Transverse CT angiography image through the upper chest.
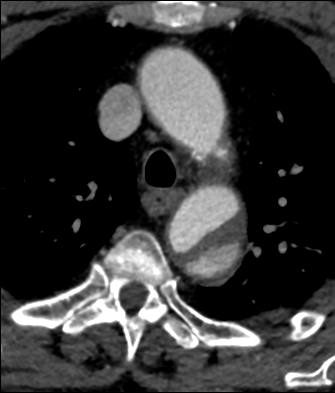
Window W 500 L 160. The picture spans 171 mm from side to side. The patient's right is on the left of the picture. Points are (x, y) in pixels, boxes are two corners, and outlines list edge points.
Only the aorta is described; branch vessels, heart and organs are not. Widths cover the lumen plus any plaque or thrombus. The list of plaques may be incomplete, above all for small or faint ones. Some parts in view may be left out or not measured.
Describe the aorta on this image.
Aortic arch outline (163, 51) (185, 52) (209, 74) (236, 144) (236, 165) (224, 186) (243, 207) (247, 251) (240, 269) (231, 278) (213, 285) (189, 278) (166, 250) (166, 230) (174, 207) (188, 191) (199, 186) (203, 178) (195, 157) (166, 130) (153, 113) (143, 91) (144, 66): partly dissected, cut lengthwise, about 40 mm wide. True lumen: outline (163, 51) (182, 51) (190, 55) (209, 74) (219, 93) (223, 111) (222, 122) (219, 127) (219, 135) (215, 139) (215, 146) (205, 154) (198, 151) (194, 154) (193, 147) (166, 130) (160, 119) (153, 113) (154, 107) (149, 105) (143, 91) (144, 66); outline (207, 187) (226, 189) (236, 202) (236, 210) (212, 230) (207, 230) (189, 248) (176, 251) (170, 241) (170, 230) (176, 213) (185, 200). False lumen: (215, 262), about 190 HU. Non-calcified wall material: outline (198, 186) (200, 189) (185, 199) (174, 213) (174, 207) (178, 201) (188, 191); outline (224, 116) (228, 119) (230, 125) (228, 131) (236, 144) (236, 165) (225, 180) (208, 181) (199, 173) (197, 162) (198, 160) (204, 162) (207, 159) (206, 155) (216, 147); (230, 233).